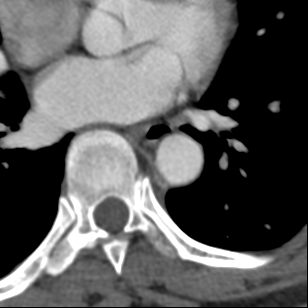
CT angiography of the chest, axial slice.
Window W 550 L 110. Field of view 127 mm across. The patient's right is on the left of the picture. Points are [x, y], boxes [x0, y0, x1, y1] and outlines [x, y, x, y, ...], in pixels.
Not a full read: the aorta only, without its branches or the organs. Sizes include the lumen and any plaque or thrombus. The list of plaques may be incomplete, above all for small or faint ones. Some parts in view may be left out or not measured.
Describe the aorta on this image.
Descending aorta [157, 136, 201, 183]: single lumen, without aneurysm or stenosis, diameter about 19 mm.